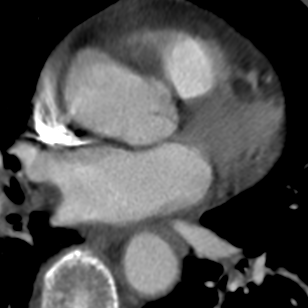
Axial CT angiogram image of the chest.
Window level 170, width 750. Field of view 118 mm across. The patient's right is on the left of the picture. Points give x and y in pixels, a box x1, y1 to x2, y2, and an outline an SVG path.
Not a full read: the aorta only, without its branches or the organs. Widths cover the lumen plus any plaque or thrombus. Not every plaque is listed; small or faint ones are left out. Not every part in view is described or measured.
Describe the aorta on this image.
[{"segment": "descending aorta", "location": "outline M142 234L157 236L175 259V273L171 281L153 293H145L134 287L125 273L127 249L131 241Z", "finding": "no aneurysm, dissection or stenosis", "size": "measuring 23 by 20 mm", "patent lumen": "about 280 HU"}]